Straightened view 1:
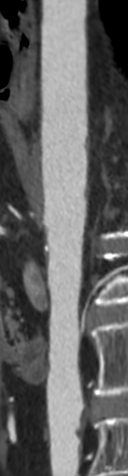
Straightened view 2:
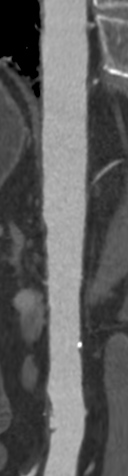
CT angiogram: the aorta straightened along its center line, two perpendicular views.
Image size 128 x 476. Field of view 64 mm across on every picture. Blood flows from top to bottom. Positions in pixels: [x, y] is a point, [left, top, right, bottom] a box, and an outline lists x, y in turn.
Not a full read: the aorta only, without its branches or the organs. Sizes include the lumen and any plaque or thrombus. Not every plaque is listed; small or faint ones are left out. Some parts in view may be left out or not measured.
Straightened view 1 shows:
Aorta from the descending thoracic part to the abdominal part [41, 0, 86, 475]: no aneurysm, dissection or stenosis, up to about 22 mm wide on this picture. Non-calcified plaque or thrombus: [79, 433], near 40 HU.
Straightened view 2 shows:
Aorta from the descending thoracic part to the abdominal part [41, 0, 87, 475]: no aneurysm, dissection or stenosis, greatest width here about 22 mm. Non-calcified plaque or thrombus: [44, 229]; [48, 407].
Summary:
No aneurysm, dissection or stenosis here. Atherosclerosis, with non-calcified plaque or thrombus.